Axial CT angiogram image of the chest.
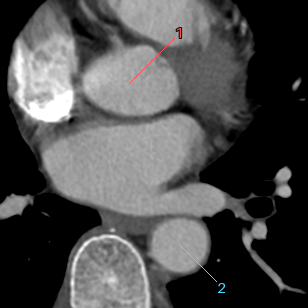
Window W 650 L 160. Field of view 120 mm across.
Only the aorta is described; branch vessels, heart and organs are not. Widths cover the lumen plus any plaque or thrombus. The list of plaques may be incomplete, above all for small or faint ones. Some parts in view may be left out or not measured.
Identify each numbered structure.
1. Contrast-filled lumen of the proximal ascending aorta.
2. Contrast-filled lumen of the descending thoracic aorta.
No aneurysm, dissection or stenosis here.